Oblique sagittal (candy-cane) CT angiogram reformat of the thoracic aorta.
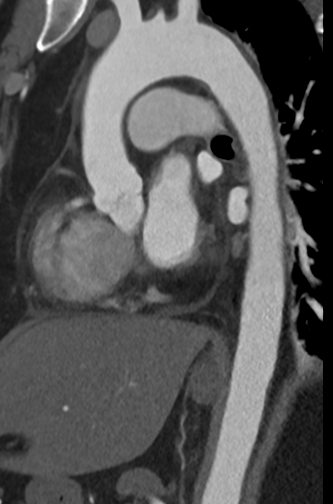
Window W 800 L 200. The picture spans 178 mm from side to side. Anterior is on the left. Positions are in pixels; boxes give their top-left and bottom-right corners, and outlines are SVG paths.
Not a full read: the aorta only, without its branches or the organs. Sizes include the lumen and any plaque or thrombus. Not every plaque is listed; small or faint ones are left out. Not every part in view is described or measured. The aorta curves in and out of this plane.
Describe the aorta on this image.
Aorta from the ascending part to the diaphragm x1=81 y1=14 x2=284 y2=503: single lumen, without aneurysm or stenosis, greatest width here about 34 mm.